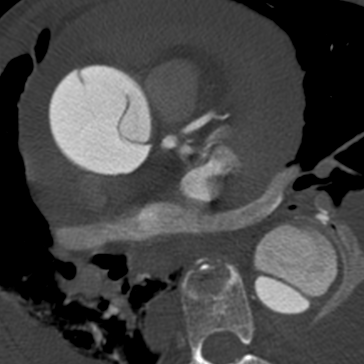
Axial CT angiography image of the chest.
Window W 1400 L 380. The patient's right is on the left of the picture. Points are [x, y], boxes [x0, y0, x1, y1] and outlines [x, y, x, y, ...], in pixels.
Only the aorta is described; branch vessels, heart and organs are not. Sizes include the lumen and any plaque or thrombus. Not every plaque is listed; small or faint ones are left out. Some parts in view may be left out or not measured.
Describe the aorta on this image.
[{"segment": "proximal ascending aorta", "location": "[49, 65, 150, 174]", "finding": "dissection", "true lumen": "outline [93, 65, 111, 66, 125, 73, 140, 87, 149, 109, 150, 131, 147, 141, 133, 143, 121, 134, 119, 124, 128, 109, 128, 101, 111, 92, 91, 89, 84, 84, 80, 71], along the left anterior wall, near 670 HU", "false lumen": "outline [74, 70, 78, 70, 80, 79, 86, 87, 98, 92, 111, 93, 125, 102, 118, 129, 128, 142, 150, 145, 147, 156, 132, 171, 117, 174, 96, 173, 71, 161, 57, 145, 51, 131, 49, 105, 59, 83], on the right posterior side, near 720 HU"},
{"segment": "descending thoracic aorta", "location": "[253, 222, 341, 314]", "finding": "dissected, with a true and a false lumen", "true lumen": "[273, 293], along the right posterior wall", "false lumen": "outline [286, 224, 297, 229, 318, 231, 335, 252, 336, 275, 326, 292, 321, 295, 301, 294, 284, 278, 255, 268, 255, 251, 259, 242, 276, 227], about 410 HU", "non-calcified plaque or thrombus": "[299, 225], on the anterior side; [317, 300], on the left posterior side"}]
The ascending aorta is involved: Stanford type A.